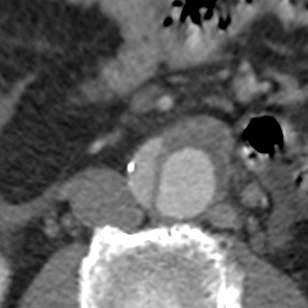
CT angiogram of the abdomen, axial slice.
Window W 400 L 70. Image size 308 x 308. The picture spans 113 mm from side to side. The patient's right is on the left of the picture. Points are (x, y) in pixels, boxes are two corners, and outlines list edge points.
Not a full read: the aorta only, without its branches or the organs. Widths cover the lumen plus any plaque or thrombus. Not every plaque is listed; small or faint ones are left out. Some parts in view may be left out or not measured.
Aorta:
Abdominal aorta (127, 127)-(221, 217): dissected, with a true and a false lumen, about 34 mm across. True lumen: outline (154, 138) (160, 138) (160, 150) (153, 158) (156, 167) (153, 169) (148, 204) (143, 204) (131, 192) (132, 182) (128, 179) (138, 169) (131, 160), along the right wall, about 120 HU. False lumen: outline (185, 147) (208, 155) (215, 180) (213, 193) (206, 206) (196, 214) (184, 217) (163, 215) (156, 208) (156, 196) (167, 189) (159, 187) (160, 167) (167, 156), along the left posterior wall, about 140 HU. Wall calcification: (130, 167), on the right side.
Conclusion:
Dissection of the abdominal aorta. Aortic wall calcification.